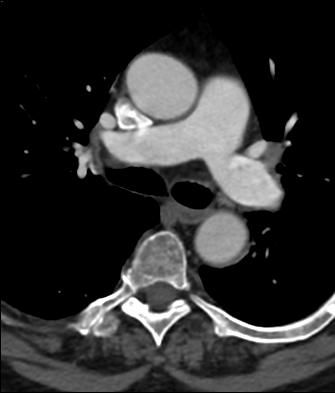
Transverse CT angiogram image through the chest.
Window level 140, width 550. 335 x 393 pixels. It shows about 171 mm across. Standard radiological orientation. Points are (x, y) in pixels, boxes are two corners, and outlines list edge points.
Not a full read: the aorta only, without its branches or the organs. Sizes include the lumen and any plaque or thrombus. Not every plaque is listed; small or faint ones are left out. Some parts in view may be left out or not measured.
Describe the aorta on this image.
Ascending aorta: (127, 54)-(195, 118)
- finding: no aneurysm, dissection or stenosis
- size: short axis about 31 mm (oblique cut)
- contrast-filled lumen: about 230 HU
Descending thoracic aorta: (197, 214)-(245, 261)
- finding: not aneurysmal, dissected or narrowed
- size: about 25 mm across
- contrast-filled lumen: about 200 HU